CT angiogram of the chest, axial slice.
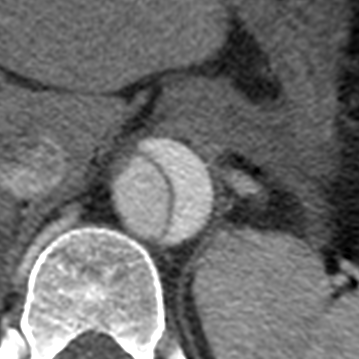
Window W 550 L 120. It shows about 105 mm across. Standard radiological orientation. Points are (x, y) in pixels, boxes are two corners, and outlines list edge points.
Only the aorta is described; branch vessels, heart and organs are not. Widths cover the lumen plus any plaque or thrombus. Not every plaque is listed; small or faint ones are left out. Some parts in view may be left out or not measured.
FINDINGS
Descending aorta outline (151, 139) (169, 139) (184, 145) (206, 167) (210, 180) (210, 211) (180, 241) (140, 234) (126, 222) (117, 202) (115, 171) (119, 160) (131, 148): dissection, with two lumens, diameter about 29 mm. True lumen: outline (136, 157) (154, 166) (164, 180) (165, 186) (160, 190) (166, 192) (166, 215) (158, 235) (134, 230) (117, 202) (116, 182), on the right side, about 210 HU. False lumen: (190, 187), along the left wall, about 250 HU. Non-calcified wall material: outline (135, 146) (149, 152) (151, 161) (136, 156) (123, 174) (117, 174) (119, 160), on the right anterior side.
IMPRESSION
Dissection of the descending aorta.